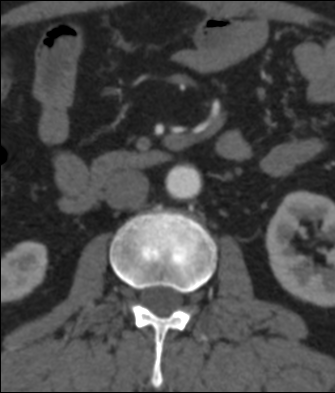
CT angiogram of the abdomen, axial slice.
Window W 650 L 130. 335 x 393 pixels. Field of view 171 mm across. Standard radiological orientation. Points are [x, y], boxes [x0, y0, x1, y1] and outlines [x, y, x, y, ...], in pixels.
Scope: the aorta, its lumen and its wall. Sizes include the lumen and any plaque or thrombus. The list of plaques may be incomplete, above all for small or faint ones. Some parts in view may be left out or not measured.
Findings:
Abdominal aorta outline [179, 168, 191, 169, 197, 174, 198, 188, 194, 193, 177, 195, 169, 189, 170, 173]: no aneurysm, dissection or stenosis, diameter about 15 mm. Patent lumen: about 250 HU.
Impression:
No aneurysm, dissection or stenosis here.